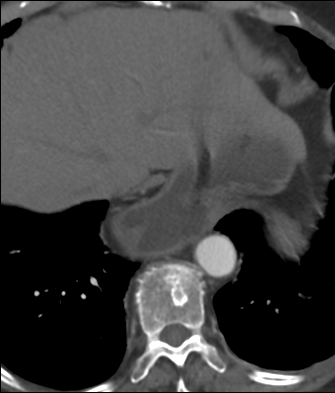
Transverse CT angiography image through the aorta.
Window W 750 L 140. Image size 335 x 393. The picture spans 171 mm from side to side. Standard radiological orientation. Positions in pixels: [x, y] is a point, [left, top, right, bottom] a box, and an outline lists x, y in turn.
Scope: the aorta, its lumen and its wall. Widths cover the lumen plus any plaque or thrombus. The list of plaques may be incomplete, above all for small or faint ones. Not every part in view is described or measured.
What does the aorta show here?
Aorta [197, 236, 233, 275]: not aneurysmal, dissected or narrowed, 21 x 19 mm.